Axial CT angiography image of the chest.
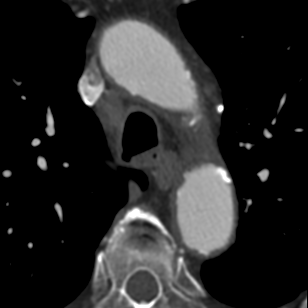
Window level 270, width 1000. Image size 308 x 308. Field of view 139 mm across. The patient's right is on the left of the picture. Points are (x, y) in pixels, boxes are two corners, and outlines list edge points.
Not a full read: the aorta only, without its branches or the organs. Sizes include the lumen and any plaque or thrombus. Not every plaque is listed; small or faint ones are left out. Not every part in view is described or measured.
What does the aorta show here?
Ascending aorta: (100, 21)-(196, 107)
- finding: not aneurysmal, dissected or narrowed
- size: cut lengthwise, about 28 mm wide
Descending thoracic aorta: (173, 163)-(234, 257)
- finding: not aneurysmal, dissected or narrowed
- size: short axis about 28 mm (oblique cut)
- contrast-filled lumen: outline (206, 168) (212, 168) (220, 180) (228, 185) (231, 200) (230, 232) (224, 244) (209, 251) (198, 250) (185, 242) (178, 217) (178, 200) (186, 177) (194, 171)
- non-calcified wall material: (177, 228), on the right posterior side
- wall calcification: (223, 173), on the left anterior side